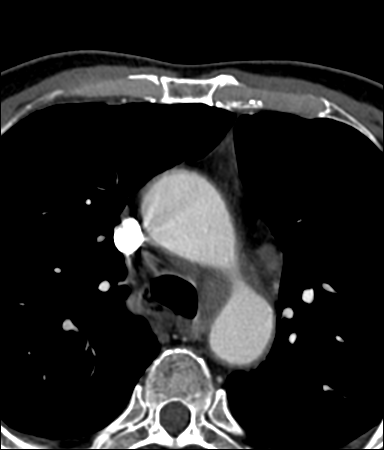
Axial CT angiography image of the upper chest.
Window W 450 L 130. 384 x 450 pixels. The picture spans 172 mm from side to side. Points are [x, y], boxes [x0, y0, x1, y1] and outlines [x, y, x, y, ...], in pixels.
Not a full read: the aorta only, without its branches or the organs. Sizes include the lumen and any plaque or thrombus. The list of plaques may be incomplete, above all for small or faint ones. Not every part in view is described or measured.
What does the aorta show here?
Aortic arch outline [172, 173, 195, 174, 209, 183, 218, 194, 224, 204, 233, 234, 233, 264, 230, 267, 191, 260, 153, 239, 144, 219, 144, 200, 150, 189, 163, 176]: no dissection or stenosis seen; the true width is hard to judge on this cut, short axis about 34 mm (oblique cut).
Descending aorta outline [237, 284, 244, 284, 259, 296, 270, 307, 272, 314, 269, 336, 261, 352, 248, 362, 230, 362, 220, 357, 210, 344, 212, 327, 231, 299]: not aneurysmal, dissected or narrowed, short axis about 25 mm (oblique cut).